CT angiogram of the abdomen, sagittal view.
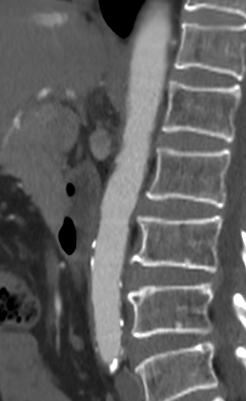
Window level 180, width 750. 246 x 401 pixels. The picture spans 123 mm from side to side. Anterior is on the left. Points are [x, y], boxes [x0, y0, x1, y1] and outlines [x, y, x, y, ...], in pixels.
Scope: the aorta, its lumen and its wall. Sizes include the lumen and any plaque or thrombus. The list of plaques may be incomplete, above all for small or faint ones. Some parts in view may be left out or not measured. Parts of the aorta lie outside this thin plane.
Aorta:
Aorta from the descending thoracic part to the abdominal part outline [154, 15, 163, 15, 169, 26, 172, 57, 164, 67, 127, 219, 119, 273, 123, 350, 101, 353, 89, 312, 91, 245, 125, 145, 134, 49]: no aneurysm, dissection or stenosis, cut off-center by this plane. Non-calcified wall material: [91, 309]; outline [170, 40, 172, 57, 167, 63, 165, 61, 166, 42]. Calcified plaque: [92, 262]; [94, 244]; [121, 323].
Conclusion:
No aneurysm, dissection or stenosis here. Atherosclerosis, with calcified and non-calcified wall material.